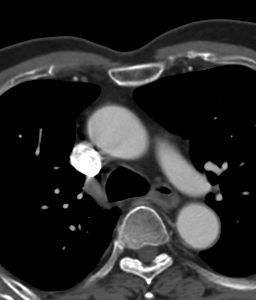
CT angiogram of the chest, axial slice.
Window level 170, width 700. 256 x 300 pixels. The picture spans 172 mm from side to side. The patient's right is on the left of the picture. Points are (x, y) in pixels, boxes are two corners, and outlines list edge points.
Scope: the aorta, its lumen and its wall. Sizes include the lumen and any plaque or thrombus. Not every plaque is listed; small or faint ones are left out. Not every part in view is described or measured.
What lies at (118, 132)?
Contrast-filled lumen of the ascending aorta.
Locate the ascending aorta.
(89, 107)-(144, 157).
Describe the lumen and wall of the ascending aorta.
Contrast-filled lumen: about 290 HU.
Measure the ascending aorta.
Short axis about 30 mm (oblique cut).
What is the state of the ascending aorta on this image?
Not aneurysmal, dissected or narrowed.
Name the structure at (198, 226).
Contrast-filled lumen of the descending thoracic aorta.
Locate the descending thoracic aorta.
(178, 205)-(217, 246).
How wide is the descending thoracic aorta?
Measuring 29 by 25 mm.
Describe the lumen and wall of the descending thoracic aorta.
Contrast-filled lumen: about 290 HU.
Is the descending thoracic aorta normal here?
Not aneurysmal, dissected or narrowed.